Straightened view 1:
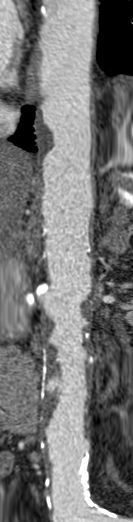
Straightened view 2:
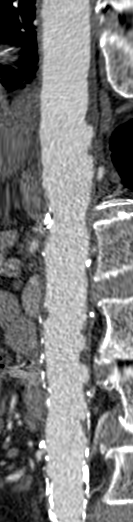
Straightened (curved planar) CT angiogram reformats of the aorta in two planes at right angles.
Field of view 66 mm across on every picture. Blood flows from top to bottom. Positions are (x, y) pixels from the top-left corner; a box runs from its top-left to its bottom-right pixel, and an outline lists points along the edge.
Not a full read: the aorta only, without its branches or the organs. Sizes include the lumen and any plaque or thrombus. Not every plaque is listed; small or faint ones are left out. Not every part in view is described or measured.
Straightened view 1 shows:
[{"segment": "aorta from the descending thoracic part to the abdominal part", "location": "outline (44, 0) (93, 0) (87, 70) (92, 200) (86, 256) (91, 282) (51, 269) (42, 258) (47, 237) (42, 233) (46, 192) (44, 166) (39, 162)", "finding": "single lumen, without aneurysm or stenosis", "size": "greatest width here about 25 mm", "non-calcified plaque or thrombus": "(47, 139), near 0 HU", "wall calcification": "(43, 11); (45, 230)"},
{"segment": "abdominal aorta", "location": "outline (48, 266) (74, 279) (94, 279) (85, 295) (91, 301) (85, 359) (92, 360) (84, 425) (87, 483) (90, 499) (115, 514) (114, 521) (53, 521) (47, 505) (41, 448) (47, 410) (41, 393) (48, 320) (36, 290) (49, 282)", "finding": "wall thickened by plaque or thrombus, with at most mild narrowing of the lumen", "size": "up to about 23 mm wide on this picture", "contrast-filled lumen": "outline (50, 270) (89, 286) (79, 303) (86, 322) (80, 344) (88, 450) (77, 473) (91, 512) (114, 521) (52, 517) (54, 464) (46, 429) (62, 391) (46, 387) (50, 380) (62, 382) (65, 373) (50, 341) (58, 326) (39, 297) (54, 287), about 250 HU", "non-calcified plaque or thrombus": "(49, 326); outline (55, 388) (60, 391) (59, 401) (52, 417) (46, 423) (46, 391) (53, 391); outline (51, 343) (57, 347) (58, 357) (55, 360) (60, 363) (61, 377) (47, 381) (49, 365) (47, 354) (49, 352) (46, 347)", "wall calcification": "(42, 445); (43, 288); (44, 369); (47, 482); (49, 504); (84, 464)"}]
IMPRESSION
Wall thickening (plaque or thrombus) of the abdominal aorta. Calcified plaque and non-calcified plaque or thrombus.